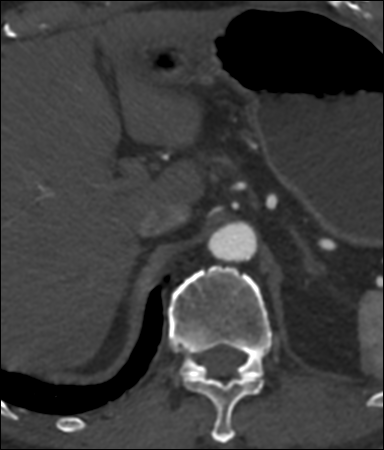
Transverse CT angiogram image through the aorta.
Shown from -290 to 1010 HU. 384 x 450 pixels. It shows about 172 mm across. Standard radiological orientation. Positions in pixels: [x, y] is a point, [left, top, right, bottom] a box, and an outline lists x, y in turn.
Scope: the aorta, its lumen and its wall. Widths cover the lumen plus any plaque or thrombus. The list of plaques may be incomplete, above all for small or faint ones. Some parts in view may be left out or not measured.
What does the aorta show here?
Aorta [210, 216, 255, 260]: no aneurysm, dissection or stenosis, measuring 21 by 19 mm. Contrast-filled lumen: near 640 HU.